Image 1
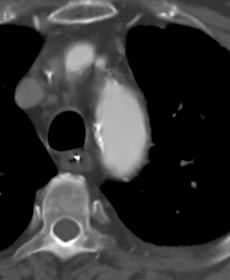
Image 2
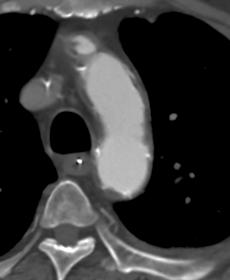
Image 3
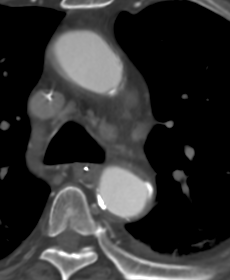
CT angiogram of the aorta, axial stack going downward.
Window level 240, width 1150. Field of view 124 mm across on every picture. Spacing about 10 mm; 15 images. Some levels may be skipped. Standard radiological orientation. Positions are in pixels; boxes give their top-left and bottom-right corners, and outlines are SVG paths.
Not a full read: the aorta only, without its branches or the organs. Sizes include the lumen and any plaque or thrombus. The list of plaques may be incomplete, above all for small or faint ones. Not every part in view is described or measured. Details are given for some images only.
Image 1. Aortic arch outline M103 68H111L118 77L125 79L133 87L144 109L146 140L143 150V163L131 171L127 177L110 174L100 165L98 159V145L93 132L95 110L92 103V93Z: not aneurysmal, dissected or narrowed, cut lengthwise, about 28 mm wide. Contrast-filled lumen: (x=122, y=128). Non-calcified plaque or thrombus: (x=96, y=94); (x=124, y=82). Calcified plaque: (x=98, y=127).
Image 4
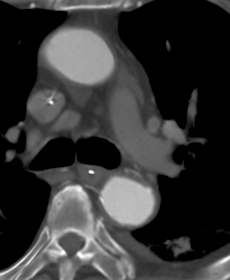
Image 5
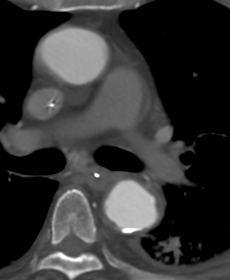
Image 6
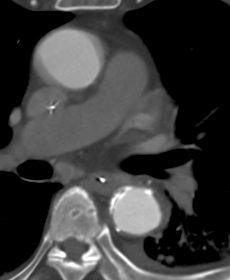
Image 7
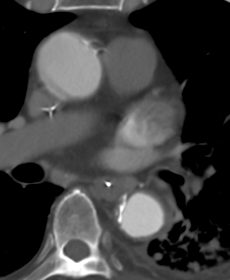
Image 6. Ascending aorta outline M63 28L89 33L97 40L102 51V64L98 74L91 83L81 88H69L54 82L43 73L36 61L39 45L53 32Z: no aneurysm, dissection or stenosis, diameter about 34 mm. Descending thoracic aorta outline M129 183L150 187L166 203V221L151 236L133 237L118 231L115 228L114 221L109 216L111 196L121 185Z: wider than usual, about 31 mm across. Contrast-filled lumen: (x=137, y=213). Non-calcified plaque or thrombus: (x=163, y=208), on the left side. Calcified plaque: (x=113, y=200), on the right anterior side; (x=149, y=191), on the left anterior side.
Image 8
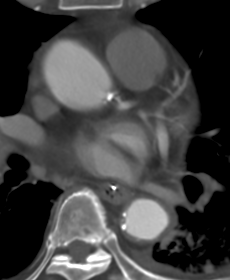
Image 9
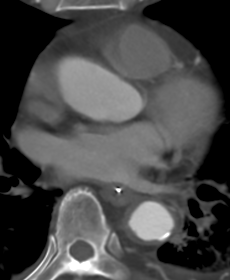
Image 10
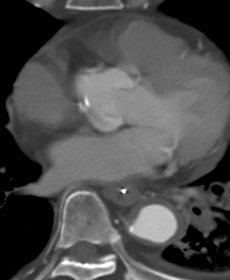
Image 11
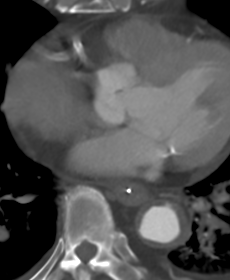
Image 9. Proximal ascending aorta outline M66 58H82L115 74L131 85L144 99L143 108L132 117L120 122L109 119H94L79 112L64 99L59 87L58 67L59 63Z: single lumen, without aneurysm or stenosis, seen along its length, about 27 mm in width. Descending thoracic aorta outline M143 195H155L163 198L174 211V228L170 236L159 243L143 244L135 241L125 228L124 214L127 206L135 198Z: no aneurysm, dissection or stenosis, 28 x 27 mm. Contrast-filled lumen: (x=151, y=220). Non-calcified plaque or thrombus: (x=132, y=206), along the right anterior wall. Calcified plaque: (x=166, y=235), on the left posterior side.
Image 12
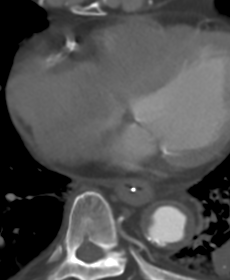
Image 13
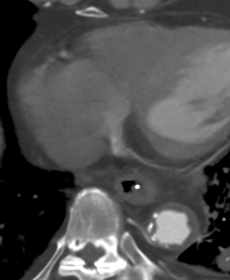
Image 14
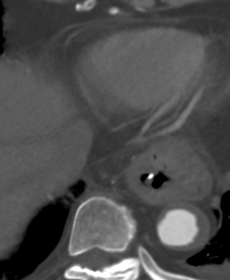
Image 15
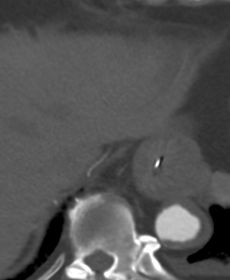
Image 14. Aorta outline M177 203H187L196 207L206 222V232L202 241L187 251H178L169 247L158 234V222L162 213Z: single lumen, without aneurysm or stenosis, about 26 mm across. Contrast-filled lumen: (x=178, y=228). Non-calcified plaque or thrombus: (x=202, y=228), on the left side.
Conclusion:
Mild dilatation of the descending thoracic aorta, seen from images 3 to 6. Borderline calibre of the ascending aorta, seen on image 7. No dissection or stenosis on these images. Calcified plaque and non-calcified plaque or thrombus.